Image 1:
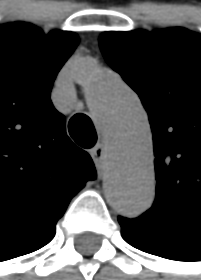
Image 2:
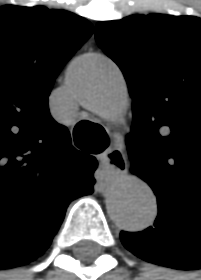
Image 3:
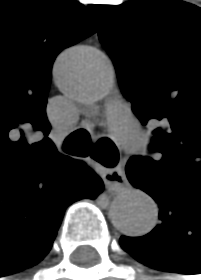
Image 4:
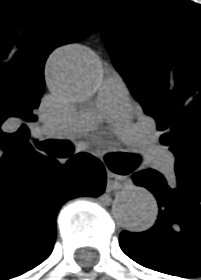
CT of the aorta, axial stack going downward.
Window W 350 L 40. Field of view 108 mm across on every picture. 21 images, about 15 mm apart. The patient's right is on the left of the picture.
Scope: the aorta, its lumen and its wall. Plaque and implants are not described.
Images 1-4 pass through the ascending aorta, aortic arch and descending aorta.
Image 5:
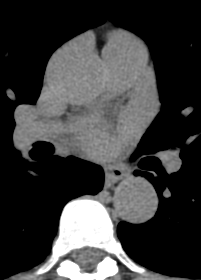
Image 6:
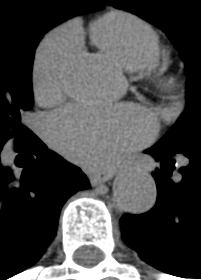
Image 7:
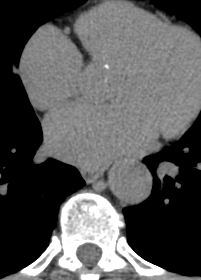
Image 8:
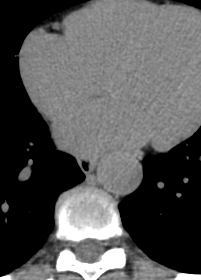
Images 5 to 8: ascending aorta and descending aorta.
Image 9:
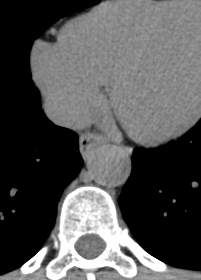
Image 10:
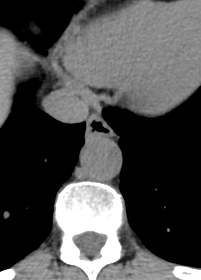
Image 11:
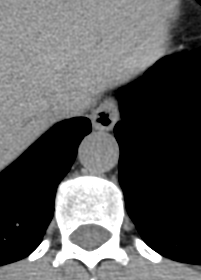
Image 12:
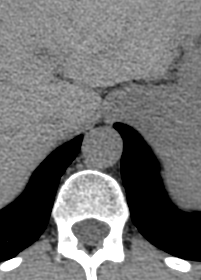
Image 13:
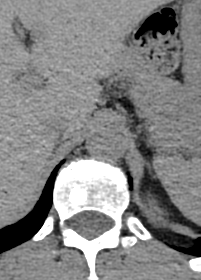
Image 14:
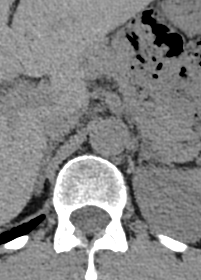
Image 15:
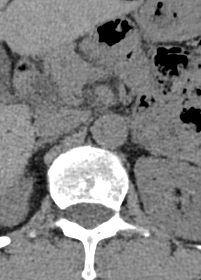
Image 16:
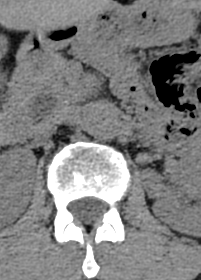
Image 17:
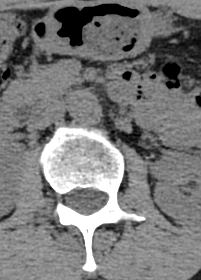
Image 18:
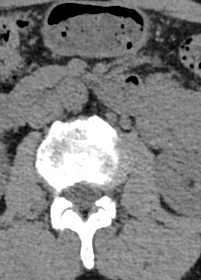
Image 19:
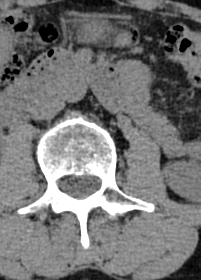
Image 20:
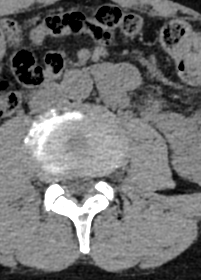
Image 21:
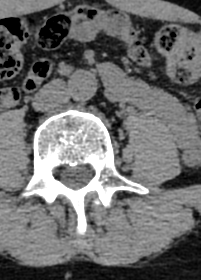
Images 17 to 21: abdominal aorta.
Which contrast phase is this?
Non-contrast CT. Attenuation in the aorta is near 50 HU.
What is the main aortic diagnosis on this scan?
No aortic aneurysm.